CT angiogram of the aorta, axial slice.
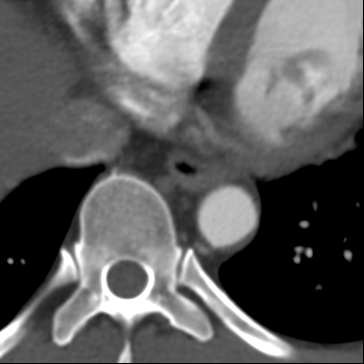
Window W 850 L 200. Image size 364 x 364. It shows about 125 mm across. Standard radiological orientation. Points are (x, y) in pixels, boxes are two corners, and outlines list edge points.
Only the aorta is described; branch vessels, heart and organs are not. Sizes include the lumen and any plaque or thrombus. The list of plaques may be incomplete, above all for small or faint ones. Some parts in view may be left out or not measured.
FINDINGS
Aorta (198, 186)-(258, 248): single lumen, without aneurysm or stenosis, 22 x 20 mm.
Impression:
No aneurysm, dissection or stenosis here.